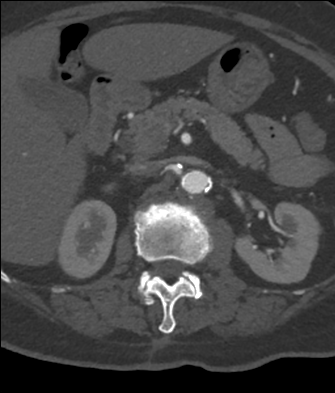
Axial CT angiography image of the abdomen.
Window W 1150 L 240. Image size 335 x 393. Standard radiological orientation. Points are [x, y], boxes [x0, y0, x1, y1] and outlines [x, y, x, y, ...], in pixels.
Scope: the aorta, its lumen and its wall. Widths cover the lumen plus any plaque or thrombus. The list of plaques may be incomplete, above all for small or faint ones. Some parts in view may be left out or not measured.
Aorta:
Abdominal aorta [181, 170, 213, 193]: not aneurysmal, dissected or narrowed. Lumen: outline [193, 170, 198, 170, 207, 176, 205, 190, 203, 189, 198, 193, 190, 192, 184, 187, 186, 178], about 490 HU. Wall calcification: [183, 182], along the right wall; [206, 189], on the left side.
Conclusion:
No aneurysm, dissection or stenosis here. Atherosclerosis, with aortic wall calcification.